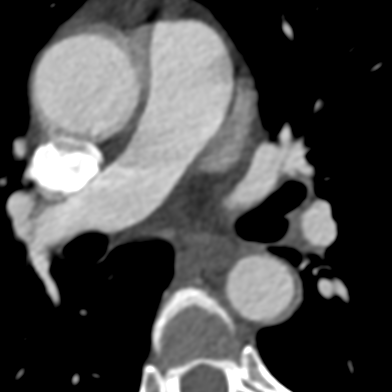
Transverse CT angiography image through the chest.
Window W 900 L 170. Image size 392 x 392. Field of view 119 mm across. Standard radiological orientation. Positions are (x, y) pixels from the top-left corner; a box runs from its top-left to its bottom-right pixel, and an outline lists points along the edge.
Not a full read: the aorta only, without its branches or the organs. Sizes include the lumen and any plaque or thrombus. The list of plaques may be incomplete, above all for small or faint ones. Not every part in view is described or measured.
FINDINGS
Proximal ascending aorta (32, 34)-(140, 143): not aneurysmal, dissected or narrowed, 34 x 32 mm.
Descending aorta (227, 254)-(294, 320): normal, diameter about 20 mm.
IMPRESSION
No aneurysm, dissection or stenosis here.